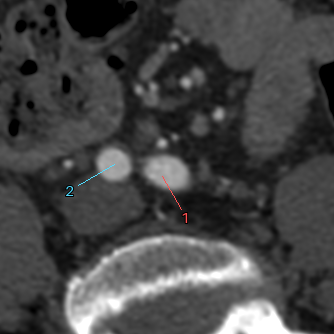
Axial CT angiography image of the lower abdomen.
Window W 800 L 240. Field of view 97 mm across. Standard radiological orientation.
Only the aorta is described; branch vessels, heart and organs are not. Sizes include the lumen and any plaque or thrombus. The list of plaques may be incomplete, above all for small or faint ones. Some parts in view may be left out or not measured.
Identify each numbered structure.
1. Patent lumen of the left iliac artery.
2. Patent lumen of the right iliac artery.
No aneurysm, dissection or stenosis here.